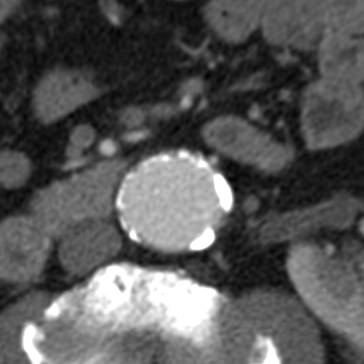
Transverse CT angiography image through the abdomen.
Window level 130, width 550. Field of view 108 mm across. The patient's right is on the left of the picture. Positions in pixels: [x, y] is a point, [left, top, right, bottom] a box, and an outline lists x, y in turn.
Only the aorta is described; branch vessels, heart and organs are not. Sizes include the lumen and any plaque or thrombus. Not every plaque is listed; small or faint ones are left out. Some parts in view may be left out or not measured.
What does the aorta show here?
Abdominal aorta outline [176, 149, 201, 154, 226, 179, 233, 195, 233, 204, 217, 217, 215, 237, 200, 250, 137, 243, 119, 220, 117, 192, 121, 177, 126, 172, 135, 172, 149, 156]: aneurysmal dilatation, 34 x 30 mm. Contrast-filled lumen: [170, 203]. Wall calcification: [133, 235], on the right posterior side; [208, 238], on the left posterior side; [222, 188], along the left anterior wall.